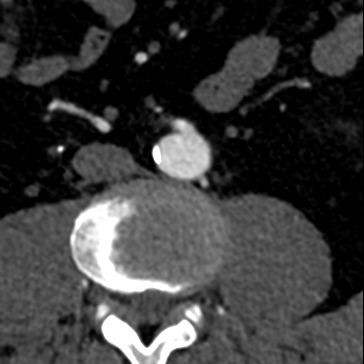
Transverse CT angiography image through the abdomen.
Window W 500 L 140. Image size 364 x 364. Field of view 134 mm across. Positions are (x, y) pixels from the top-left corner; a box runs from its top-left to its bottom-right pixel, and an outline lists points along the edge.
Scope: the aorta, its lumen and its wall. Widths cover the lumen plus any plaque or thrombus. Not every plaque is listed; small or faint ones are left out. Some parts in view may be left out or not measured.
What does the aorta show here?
Abdominal aorta outline (182, 130) (192, 130) (208, 147) (208, 166) (189, 179) (174, 177) (154, 164) (154, 144): no aneurysm, dissection or stenosis, 21 x 18 mm. Contrast-filled lumen: outline (182, 130) (192, 130) (208, 147) (208, 166) (189, 179) (174, 177) (176, 162) (165, 158) (165, 138) (180, 134), about 280 HU. Wall calcification: (156, 154), on the right side.